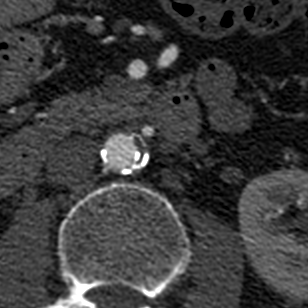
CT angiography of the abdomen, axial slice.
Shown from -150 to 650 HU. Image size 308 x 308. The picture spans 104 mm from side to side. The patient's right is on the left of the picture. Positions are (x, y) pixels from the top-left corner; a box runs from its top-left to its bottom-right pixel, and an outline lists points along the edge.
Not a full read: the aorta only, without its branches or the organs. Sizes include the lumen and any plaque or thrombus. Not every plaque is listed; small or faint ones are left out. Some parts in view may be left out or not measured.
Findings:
Abdominal aorta outline (114, 135) (139, 135) (145, 141) (147, 163) (140, 170) (121, 174) (104, 163) (102, 149): not aneurysmal, dissected or narrowed, 16 x 14 mm. Calcified plaque: (103, 152), along the right wall; (126, 171), along the posterior wall; (145, 158), on the left posterior side.
Impression:
No aneurysm, dissection or stenosis here. Calcified plaque.